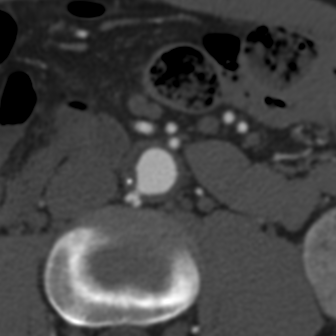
Transverse CT angiography image through the abdomen.
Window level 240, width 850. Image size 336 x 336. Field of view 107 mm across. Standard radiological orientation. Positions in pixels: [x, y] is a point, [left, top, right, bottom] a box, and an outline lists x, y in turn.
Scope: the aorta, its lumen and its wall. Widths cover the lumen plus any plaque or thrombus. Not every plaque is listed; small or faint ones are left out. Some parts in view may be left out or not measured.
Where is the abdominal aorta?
[136, 148, 175, 193].
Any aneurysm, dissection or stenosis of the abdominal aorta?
Not aneurysmal, dissected or narrowed.
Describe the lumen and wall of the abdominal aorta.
Lumen: about 370 HU.
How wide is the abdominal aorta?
16 x 13 mm.